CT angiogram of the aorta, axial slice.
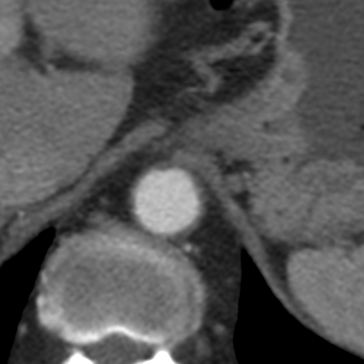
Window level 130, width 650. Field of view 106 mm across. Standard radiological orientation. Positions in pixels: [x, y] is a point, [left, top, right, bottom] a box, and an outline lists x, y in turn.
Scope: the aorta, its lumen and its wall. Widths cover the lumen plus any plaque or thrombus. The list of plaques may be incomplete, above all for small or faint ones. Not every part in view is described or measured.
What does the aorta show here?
Aorta: outline [156, 161, 184, 163, 205, 186, 201, 219, 179, 236, 157, 236, 147, 231, 131, 210, 135, 178]
- finding: single lumen, without aneurysm or stenosis
- size: diameter about 22 mm
- lumen: outline [174, 169, 182, 170, 192, 182, 199, 212, 182, 229, 154, 233, 135, 212, 135, 189, 152, 170]
- non-calcified wall material: outline [156, 161, 180, 161, 189, 166, 205, 186, 205, 201, 197, 198, 193, 182, 182, 169, 151, 169], along the left anterior wall